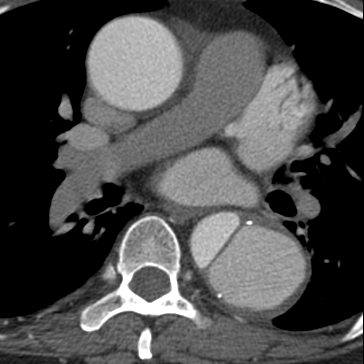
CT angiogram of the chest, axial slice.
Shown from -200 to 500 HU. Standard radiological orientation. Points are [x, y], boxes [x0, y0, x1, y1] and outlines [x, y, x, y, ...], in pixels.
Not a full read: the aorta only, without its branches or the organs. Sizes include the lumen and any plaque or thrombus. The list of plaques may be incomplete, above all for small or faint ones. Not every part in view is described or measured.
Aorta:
Proximal ascending aorta [88, 16, 182, 110]: no dissection or stenosis seen.
Descending thoracic aorta [190, 211, 305, 314]: dissected, with a true and a false lumen. True lumen: [211, 235], on the right anterior side. False lumen: [261, 269], on the left posterior side, about 220 HU. Non-calcified wall material: outline [291, 294, 295, 295, 292, 301, 279, 309, 278, 306], on the left posterior side, near 30 HU. Wall calcification: [219, 295], on the right posterior side; [249, 222], on the anterior side.
Impression:
Dissection of the descending thoracic aorta. Aortic wall calcification.